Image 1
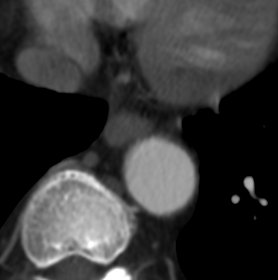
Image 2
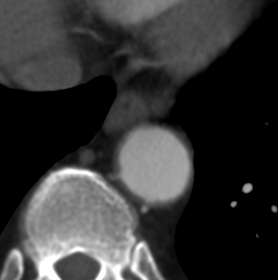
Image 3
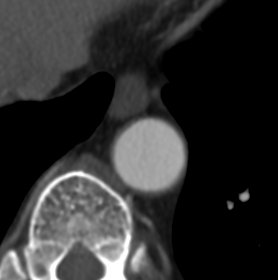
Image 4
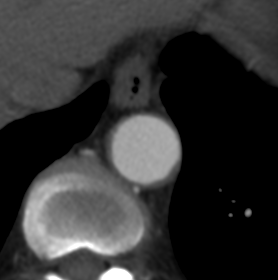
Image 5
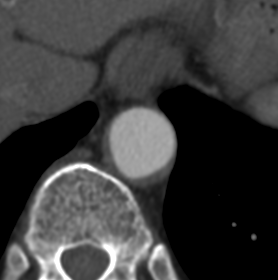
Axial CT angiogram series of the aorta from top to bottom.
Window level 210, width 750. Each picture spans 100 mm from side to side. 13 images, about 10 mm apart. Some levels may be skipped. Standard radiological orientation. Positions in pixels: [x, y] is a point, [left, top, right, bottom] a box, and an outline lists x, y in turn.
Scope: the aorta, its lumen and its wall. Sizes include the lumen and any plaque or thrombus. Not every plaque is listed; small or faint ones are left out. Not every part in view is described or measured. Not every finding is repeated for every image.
Image 2. Descending thoracic aorta outline [150, 127, 171, 133, 187, 153, 187, 182, 172, 199, 146, 200, 121, 179, 121, 148, 134, 131]: not aneurysmal, dissected or narrowed, about 26 mm across.
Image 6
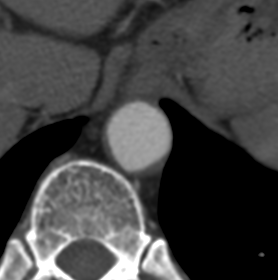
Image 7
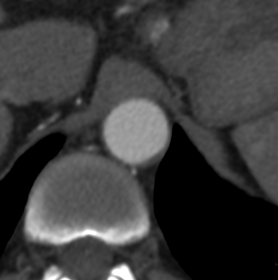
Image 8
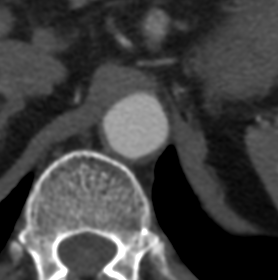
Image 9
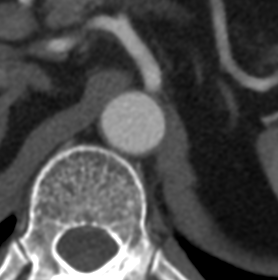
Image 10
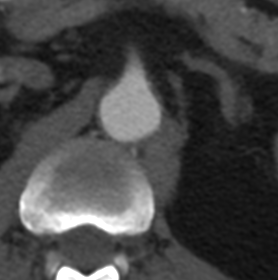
Image 8. Aorta outline [130, 93, 151, 95, 167, 120, 163, 144, 149, 158, 128, 158, 116, 152, 103, 128, 106, 113]: no aneurysm, dissection or stenosis, diameter about 24 mm.
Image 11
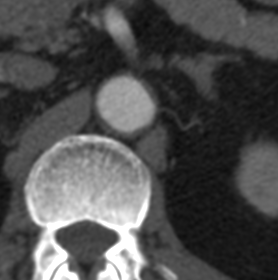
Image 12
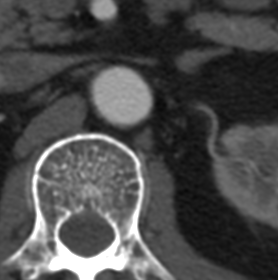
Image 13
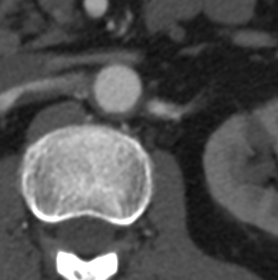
Image 12. Aorta outline [113, 67, 133, 71, 146, 84, 150, 94, 148, 111, 131, 124, 108, 120, 93, 101, 93, 81]: single lumen, without aneurysm or stenosis, measuring 22 by 19 mm.
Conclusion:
No aneurysm, dissection or stenosis on these images. Atherosclerosis, with non-calcified plaque or thrombus.